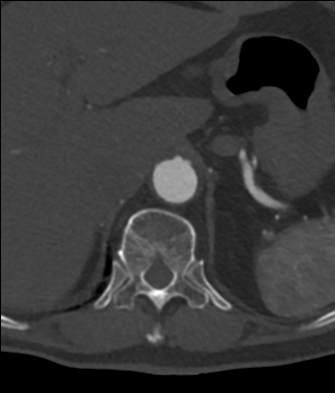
Axial CT angiogram image of the aorta.
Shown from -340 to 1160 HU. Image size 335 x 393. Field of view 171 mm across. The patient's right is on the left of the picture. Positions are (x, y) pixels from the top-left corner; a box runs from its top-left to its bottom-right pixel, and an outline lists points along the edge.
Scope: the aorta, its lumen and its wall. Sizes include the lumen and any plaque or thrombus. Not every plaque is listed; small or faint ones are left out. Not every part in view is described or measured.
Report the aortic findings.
Aorta outline (177, 156) (186, 156) (189, 159) (189, 164) (195, 174) (195, 188) (189, 198) (173, 202) (159, 197) (151, 189) (149, 173) (153, 161) (170, 160): not aneurysmal, dissected or narrowed, about 24 mm across.